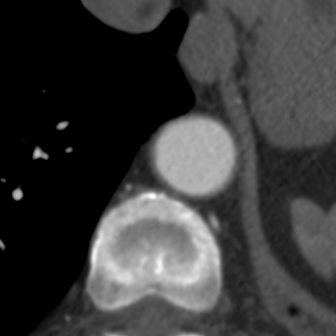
CT angiography of the chest, axial slice.
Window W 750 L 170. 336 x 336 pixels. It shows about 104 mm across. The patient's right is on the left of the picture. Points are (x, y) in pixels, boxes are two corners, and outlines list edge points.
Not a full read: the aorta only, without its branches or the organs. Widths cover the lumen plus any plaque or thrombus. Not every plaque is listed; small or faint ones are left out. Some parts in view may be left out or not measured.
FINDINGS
Descending thoracic aorta outline (183, 118) (216, 122) (236, 144) (236, 175) (214, 197) (192, 199) (175, 195) (153, 173) (150, 163) (153, 141) (168, 124): no aneurysm, dissection or stenosis, diameter about 26 mm. Lumen: about 310 HU.
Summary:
No aneurysm, dissection or stenosis here.